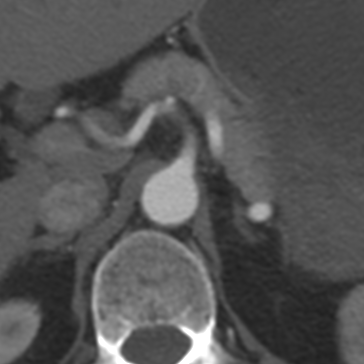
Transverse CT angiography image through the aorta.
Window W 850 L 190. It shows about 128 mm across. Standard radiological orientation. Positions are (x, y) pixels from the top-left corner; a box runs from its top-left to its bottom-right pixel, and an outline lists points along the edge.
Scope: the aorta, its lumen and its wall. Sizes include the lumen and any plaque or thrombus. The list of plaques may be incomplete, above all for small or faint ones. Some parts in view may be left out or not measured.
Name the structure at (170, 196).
Contrast-filled lumen of the aorta.
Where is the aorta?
(143, 163)-(197, 223).
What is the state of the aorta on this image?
No aneurysm, dissection or stenosis.
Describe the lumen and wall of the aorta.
Contrast-filled lumen: about 340 HU.
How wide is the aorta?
22 x 19 mm.